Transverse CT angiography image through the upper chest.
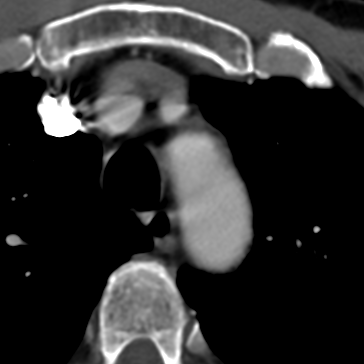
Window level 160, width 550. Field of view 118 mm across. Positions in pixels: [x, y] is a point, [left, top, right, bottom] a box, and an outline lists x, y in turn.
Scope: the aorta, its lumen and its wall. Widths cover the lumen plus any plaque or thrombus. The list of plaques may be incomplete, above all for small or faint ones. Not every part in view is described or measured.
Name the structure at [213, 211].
Contrast-filled lumen of the aortic arch.
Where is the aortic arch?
[169, 131, 250, 271].
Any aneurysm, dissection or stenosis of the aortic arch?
No aneurysm, dissection or stenosis.
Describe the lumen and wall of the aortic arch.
Contrast-filled lumen: near 220 HU.
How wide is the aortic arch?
Cut lengthwise, about 22 mm wide.